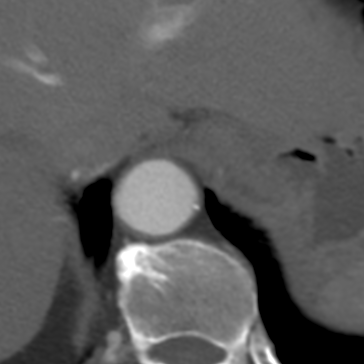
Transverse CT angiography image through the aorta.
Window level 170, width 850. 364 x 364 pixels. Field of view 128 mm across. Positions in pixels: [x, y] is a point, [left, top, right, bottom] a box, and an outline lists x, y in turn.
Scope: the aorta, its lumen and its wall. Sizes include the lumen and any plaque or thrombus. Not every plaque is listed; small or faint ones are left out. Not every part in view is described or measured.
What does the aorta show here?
Aorta [116, 161, 197, 234]: not aneurysmal, dissected or narrowed, diameter about 27 mm.